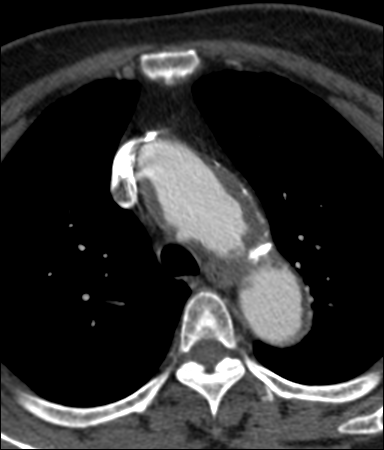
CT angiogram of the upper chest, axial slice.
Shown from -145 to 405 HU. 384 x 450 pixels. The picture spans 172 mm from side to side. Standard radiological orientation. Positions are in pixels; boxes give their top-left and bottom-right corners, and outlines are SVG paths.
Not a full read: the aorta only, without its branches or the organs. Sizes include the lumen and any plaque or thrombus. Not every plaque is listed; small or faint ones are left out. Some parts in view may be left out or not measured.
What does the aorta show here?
Aortic arch outline M150 138L179 144L202 161L221 165L248 191L264 225L272 233L275 263L290 272L299 291V327L287 339L270 341L259 336L245 316L239 289L215 278L201 264L192 245L165 218L153 183L138 173L129 158L135 141Z: mildly dilated, cut lengthwise, about 35 mm wide. Lumen: outline M151 140L169 143L173 152L189 150L210 169L240 208L246 226L240 235L243 249H229L227 255H220L200 239L178 234L177 228L165 218L153 185L157 172L141 170L138 164L141 147Z; outline M267 266L276 270L286 268L294 277L299 291V327L287 339L281 341H270L259 336L242 308L240 294L254 285L249 282L251 274Z. Non-calcified wall material: outline M209 164L221 165L239 180L263 221V239L248 249L246 258L255 264L273 251L272 263L252 272L247 284L215 278L189 242L200 240L221 257L245 249L242 234L248 227L242 209Z. Wall calcification: (x=263, y=249).